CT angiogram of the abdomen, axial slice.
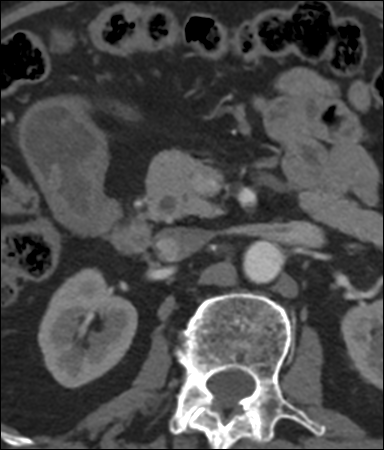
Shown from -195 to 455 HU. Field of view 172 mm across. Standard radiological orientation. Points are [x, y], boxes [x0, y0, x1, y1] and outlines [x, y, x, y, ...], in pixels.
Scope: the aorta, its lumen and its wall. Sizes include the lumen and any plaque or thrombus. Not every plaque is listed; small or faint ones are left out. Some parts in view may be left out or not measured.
Aorta:
Abdominal aorta [245, 242, 281, 282]: single lumen, without aneurysm or stenosis, measuring 19 by 16 mm.
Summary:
No aneurysm, dissection or stenosis here.